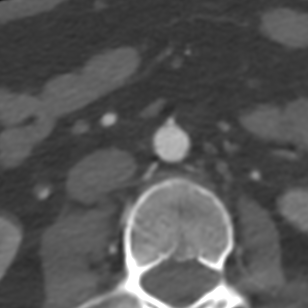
Transverse CT angiogram image through the abdomen.
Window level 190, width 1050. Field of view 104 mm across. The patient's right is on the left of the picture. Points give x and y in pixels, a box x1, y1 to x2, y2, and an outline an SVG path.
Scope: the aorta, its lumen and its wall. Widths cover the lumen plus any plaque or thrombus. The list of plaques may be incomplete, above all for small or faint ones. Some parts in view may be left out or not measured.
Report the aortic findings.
[{"segment": "abdominal aorta", "location": "outline M161 128H178L188 138V146L180 158H163L157 152L155 136Z", "finding": "normal", "size": "12 x 10 mm"}]